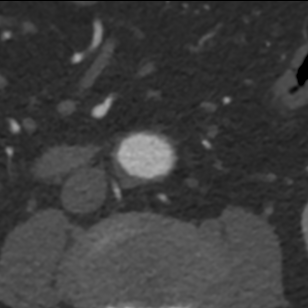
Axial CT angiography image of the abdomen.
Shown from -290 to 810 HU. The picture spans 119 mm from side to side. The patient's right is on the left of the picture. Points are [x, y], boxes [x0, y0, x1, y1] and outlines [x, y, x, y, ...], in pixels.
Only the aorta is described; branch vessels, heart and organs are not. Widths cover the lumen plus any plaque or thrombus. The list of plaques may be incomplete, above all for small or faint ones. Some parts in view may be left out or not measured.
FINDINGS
Abdominal aorta [112, 133, 172, 184]: not aneurysmal, dissected or narrowed, about 20 mm wide, cut at a slant. Patent lumen: near 410 HU. Non-calcified plaque or thrombus: [132, 179], on the right posterior side, near 50 HU.
Impression:
No aneurysm, dissection or stenosis here. Atherosclerosis, with non-calcified plaque or thrombus.